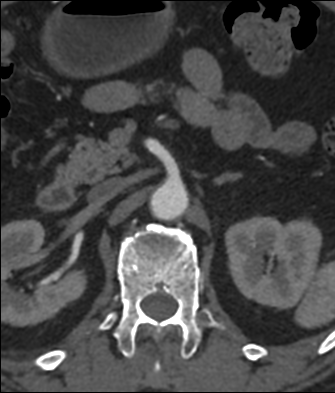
Transverse CT angiography image through the abdomen.
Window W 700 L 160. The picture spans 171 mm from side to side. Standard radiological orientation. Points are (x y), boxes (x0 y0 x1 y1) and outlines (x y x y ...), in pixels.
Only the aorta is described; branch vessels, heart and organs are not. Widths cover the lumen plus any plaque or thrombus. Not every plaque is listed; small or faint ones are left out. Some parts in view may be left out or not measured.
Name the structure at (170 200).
Patent lumen of the abdominal aorta.
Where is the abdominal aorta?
(153 181 185 216).
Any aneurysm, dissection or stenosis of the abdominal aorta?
No aneurysm, dissection or stenosis.
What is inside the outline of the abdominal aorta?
Patent lumen: about 300 HU.
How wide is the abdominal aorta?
20 x 16 mm.